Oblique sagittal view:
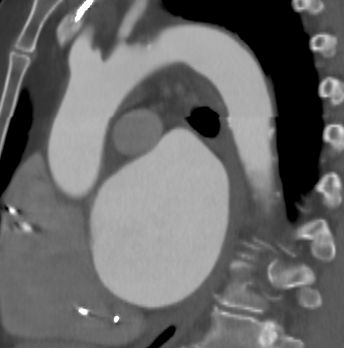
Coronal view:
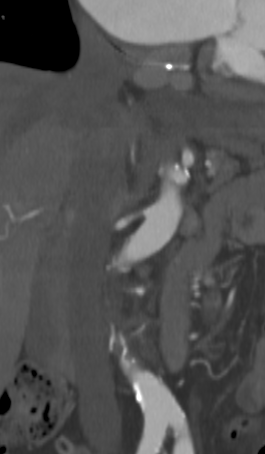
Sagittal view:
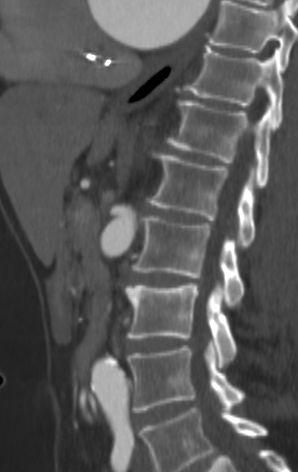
Oblique sagittal, coronal and sagittal CT reformats along the aorta.
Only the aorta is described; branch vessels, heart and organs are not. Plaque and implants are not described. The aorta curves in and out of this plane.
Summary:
This is an arterial-phase CT angiogram. Attenuation in the aorta is near 480 HU. Aorta of a patient over 70, with age-related change at most.